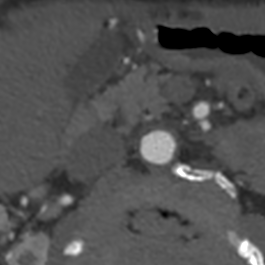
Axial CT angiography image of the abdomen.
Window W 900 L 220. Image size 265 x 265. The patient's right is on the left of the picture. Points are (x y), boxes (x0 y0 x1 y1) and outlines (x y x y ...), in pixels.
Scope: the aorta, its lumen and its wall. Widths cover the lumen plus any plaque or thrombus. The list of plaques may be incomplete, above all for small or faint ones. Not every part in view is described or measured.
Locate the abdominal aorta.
(141 133 173 162).
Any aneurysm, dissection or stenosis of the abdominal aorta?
Single lumen, without aneurysm or stenosis.
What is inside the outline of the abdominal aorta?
Lumen: about 400 HU.